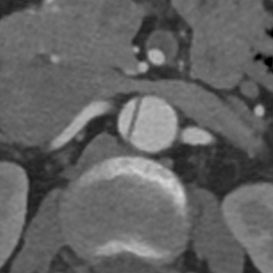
Axial CT angiography image of the abdomen.
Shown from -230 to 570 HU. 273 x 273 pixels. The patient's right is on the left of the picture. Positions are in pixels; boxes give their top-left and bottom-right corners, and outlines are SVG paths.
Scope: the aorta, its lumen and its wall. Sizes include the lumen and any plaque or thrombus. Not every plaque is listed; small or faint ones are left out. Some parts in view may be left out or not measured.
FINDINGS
Abdominal aorta x1=114 y1=95 x2=187 y2=152: dissection. True lumen: outline M133 100L139 102V111L132 139L128 141L119 132L117 121L124 105Z, along the right wall, about 300 HU. False lumen: outline M154 95L166 98L178 121V134L185 130L187 135L181 139L178 134L168 147L158 152H141L130 142L140 102L144 97Z, near 290 HU.
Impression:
Dissection of the abdominal aorta.